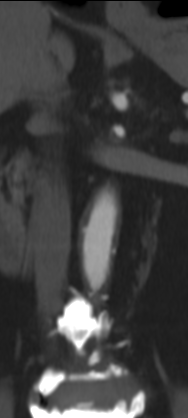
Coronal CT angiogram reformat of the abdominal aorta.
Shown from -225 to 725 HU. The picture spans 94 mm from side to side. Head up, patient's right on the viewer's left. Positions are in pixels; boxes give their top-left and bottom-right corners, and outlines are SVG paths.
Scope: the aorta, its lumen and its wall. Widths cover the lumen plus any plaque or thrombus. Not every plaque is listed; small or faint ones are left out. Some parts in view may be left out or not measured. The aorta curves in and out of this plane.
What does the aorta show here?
Abdominal aorta: x1=77 y1=188 x2=118 y2=294
- finding: single lumen, without aneurysm or stenosis
- size: up to about 18 mm wide on this picture
- non-calcified plaque or thrombus: (x=86, y=218); (x=114, y=242)